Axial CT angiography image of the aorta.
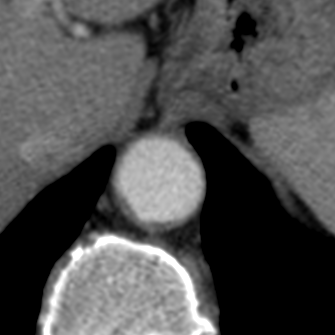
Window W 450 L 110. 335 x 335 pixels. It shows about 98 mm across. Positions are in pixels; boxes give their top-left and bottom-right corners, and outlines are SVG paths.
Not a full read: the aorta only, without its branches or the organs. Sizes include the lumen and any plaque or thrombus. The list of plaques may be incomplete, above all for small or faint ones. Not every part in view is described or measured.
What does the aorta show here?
Aorta x1=111 y1=138 x2=200 y2=227: not aneurysmal, dissected or narrowed, 27 x 26 mm. Patent lumen: about 210 HU. Non-calcified wall material: (x=122, y=203), on the right side, near 50 HU.